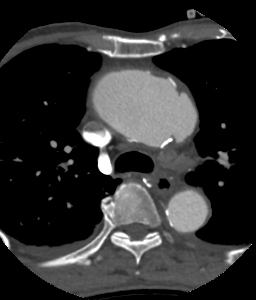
CT angiography of the chest, axial slice.
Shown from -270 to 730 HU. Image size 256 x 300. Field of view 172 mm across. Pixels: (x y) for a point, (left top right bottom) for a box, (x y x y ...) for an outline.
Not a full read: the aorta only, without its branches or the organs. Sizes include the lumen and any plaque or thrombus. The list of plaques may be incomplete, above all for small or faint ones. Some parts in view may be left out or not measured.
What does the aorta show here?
Ascending aorta: (94 69 196 149)
- finding: aneurysm
- size: short axis about 51 mm (oblique cut)
- non-calcified wall material: (144 146), on the posterior side; (181 87), on the left anterior side
- calcified plaque: (169 140), on the left posterior side; (173 83), along the left anterior wall
Descending aorta: (165 191 208 231)
- finding: no aneurysm, dissection or stenosis
- size: measuring 30 by 27 mm
- calcified plaque: (167 212), on the right side; (171 223), on the right posterior side